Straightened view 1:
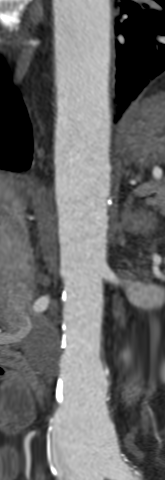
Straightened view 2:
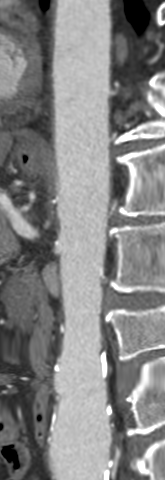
Straightened (curved planar) CT angiography reformats of the aorta in two planes at right angles.
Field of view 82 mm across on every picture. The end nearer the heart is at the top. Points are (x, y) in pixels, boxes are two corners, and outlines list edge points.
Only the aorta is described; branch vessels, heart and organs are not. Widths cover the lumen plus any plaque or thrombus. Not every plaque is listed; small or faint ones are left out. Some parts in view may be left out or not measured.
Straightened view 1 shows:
Aorta from the descending thoracic part to the abdominal part: (53, 0)-(112, 337)
- finding: not aneurysmal, dissected or narrowed
- size: greatest width here about 28 mm
- wall calcification: (64, 296); (64, 327); (64, 335); (109, 202)
Abdominal aorta: (46, 326)-(139, 479)
- finding: aneurysm
- size: greatest width here about 35 mm
- wall calcification: (53, 470); (59, 395); (63, 345)
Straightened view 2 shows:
Aorta from the descending thoracic part to the abdominal part: (51, 0)-(110, 335)
- finding: single lumen, without aneurysm or stenosis
- size: up to about 28 mm wide on this picture
- wall calcification: (57, 243)
Abdominal aorta: (47, 332)-(119, 479)
- finding: aneurysm
- size: greatest width here about 33 mm
- non-calcified wall material: (115, 442)
- wall calcification: (54, 417); (103, 357); (106, 475)
Summary:
Aneurysm of the abdominal aorta. Calcified plaque and non-calcified plaque or thrombus.